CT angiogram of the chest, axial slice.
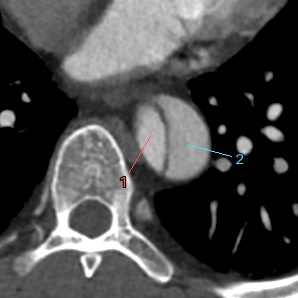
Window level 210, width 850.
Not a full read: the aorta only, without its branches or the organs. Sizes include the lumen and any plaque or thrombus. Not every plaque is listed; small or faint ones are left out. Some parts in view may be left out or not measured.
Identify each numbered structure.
1. True lumen of the descending aorta.
2. False lumen of the descending aorta.
Dissection of the descending aorta.